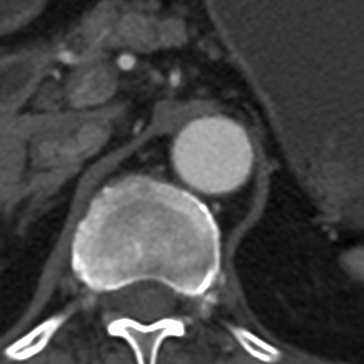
CT angiogram of the aorta, axial slice.
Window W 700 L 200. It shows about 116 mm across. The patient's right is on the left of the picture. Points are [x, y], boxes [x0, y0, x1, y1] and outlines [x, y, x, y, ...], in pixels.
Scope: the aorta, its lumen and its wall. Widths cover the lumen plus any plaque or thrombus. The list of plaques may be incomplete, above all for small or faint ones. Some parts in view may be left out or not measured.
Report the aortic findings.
Aorta: outline [203, 116, 233, 120, 246, 131, 252, 145, 250, 171, 246, 179, 229, 192, 201, 192, 185, 182, 174, 167, 171, 148, 178, 133, 191, 120]
- finding: no aneurysm, dissection or stenosis
- size: about 25 mm across